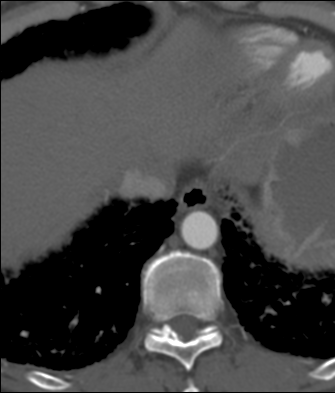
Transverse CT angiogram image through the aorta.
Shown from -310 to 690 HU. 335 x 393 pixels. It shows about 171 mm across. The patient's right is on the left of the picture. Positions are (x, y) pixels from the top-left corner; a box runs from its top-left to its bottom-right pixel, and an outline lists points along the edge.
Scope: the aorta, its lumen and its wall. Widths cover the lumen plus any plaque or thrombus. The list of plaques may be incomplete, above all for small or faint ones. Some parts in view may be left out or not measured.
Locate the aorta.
(182, 212)-(216, 248).
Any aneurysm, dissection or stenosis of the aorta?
Normal.
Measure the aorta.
Diameter about 19 mm.
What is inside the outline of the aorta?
Lumen: about 370 HU.